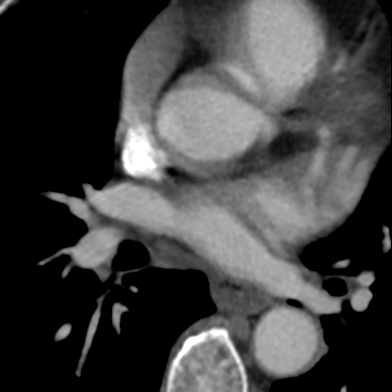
CT angiogram of the chest, axial slice.
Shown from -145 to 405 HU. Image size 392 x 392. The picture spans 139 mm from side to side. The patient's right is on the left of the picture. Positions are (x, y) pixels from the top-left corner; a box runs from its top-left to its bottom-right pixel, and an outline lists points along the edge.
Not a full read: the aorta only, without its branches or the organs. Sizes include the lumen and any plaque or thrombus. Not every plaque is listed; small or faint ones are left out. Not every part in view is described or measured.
Aorta:
Ascending aorta outline (190, 73) (208, 73) (222, 81) (266, 123) (270, 136) (245, 152) (218, 161) (191, 161) (174, 152) (161, 131) (164, 95) (178, 79): no dissection or stenosis seen; the true width is hard to judge on this cut, about 30 mm wide, cut at a slant. Non-calcified plaque or thrombus: outline (190, 73) (208, 73) (222, 81) (226, 88) (220, 89) (199, 80) (196, 87) (166, 94) (178, 79), on the anterior side.
Descending aorta outline (275, 306) (288, 306) (303, 312) (317, 331) (317, 349) (313, 357) (294, 374) (269, 372) (254, 355) (255, 328): single lumen, without aneurysm or stenosis, 25 x 23 mm. Contrast-filled lumen: about 220 HU.
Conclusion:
No dissection or stenosis here. Atherosclerosis, with non-calcified plaque or thrombus.